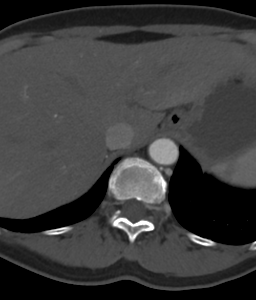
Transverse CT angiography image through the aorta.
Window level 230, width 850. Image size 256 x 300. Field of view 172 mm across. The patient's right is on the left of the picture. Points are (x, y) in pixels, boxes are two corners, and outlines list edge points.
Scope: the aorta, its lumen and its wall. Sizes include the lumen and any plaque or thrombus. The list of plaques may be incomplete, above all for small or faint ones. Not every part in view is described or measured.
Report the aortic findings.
Aorta outline (160, 139) (171, 141) (176, 148) (176, 157) (169, 163) (160, 163) (150, 154) (151, 145): no aneurysm, dissection or stenosis, 19 x 17 mm. Contrast-filled lumen: about 340 HU.